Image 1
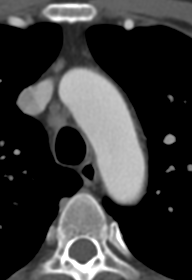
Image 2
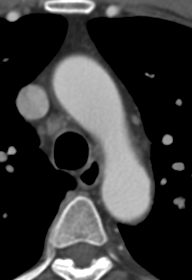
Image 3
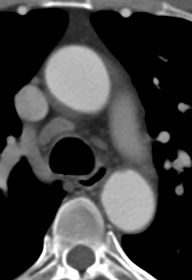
CT angiogram of the aorta, axial stack going downward.
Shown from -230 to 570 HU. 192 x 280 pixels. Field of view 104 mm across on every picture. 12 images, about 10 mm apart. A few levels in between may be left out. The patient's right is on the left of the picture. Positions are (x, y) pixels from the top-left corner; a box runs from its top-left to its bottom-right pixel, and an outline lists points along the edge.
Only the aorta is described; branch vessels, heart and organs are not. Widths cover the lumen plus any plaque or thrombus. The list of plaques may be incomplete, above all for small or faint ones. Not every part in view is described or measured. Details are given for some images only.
Image 3. Ascending aorta outline (71, 46) (83, 47) (93, 52) (106, 71) (108, 81) (106, 99) (92, 111) (77, 109) (61, 101) (51, 91) (46, 80) (46, 70) (50, 60) (60, 50): no aneurysm, dissection or stenosis, short axis about 31 mm (oblique cut). Descending thoracic aorta outline (125, 170) (137, 171) (144, 178) (151, 189) (153, 201) (153, 208) (148, 220) (133, 230) (118, 228) (108, 218) (101, 201) (103, 187) (108, 178) (114, 172): wider than usual, 33 x 28 mm.
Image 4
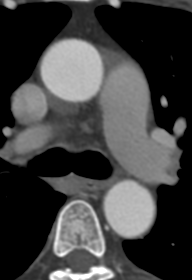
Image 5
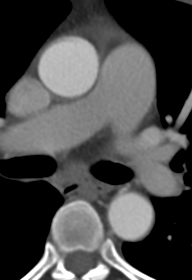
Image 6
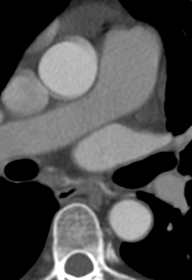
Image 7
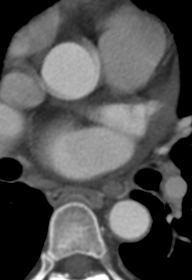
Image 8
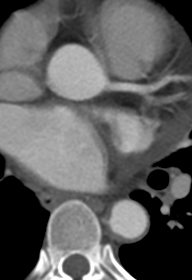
Image 7. Proximal ascending aorta outline (65, 44) (77, 45) (97, 60) (96, 82) (81, 96) (66, 96) (51, 87) (43, 75) (44, 63) (50, 52) (55, 47): single lumen, without aneurysm or stenosis, diameter about 29 mm. Descending thoracic aorta outline (122, 200) (131, 200) (138, 203) (148, 213) (149, 224) (145, 232) (133, 239) (123, 238) (115, 234) (109, 224) (110, 211): normal, 22 x 21 mm.
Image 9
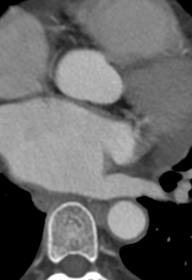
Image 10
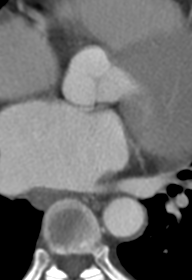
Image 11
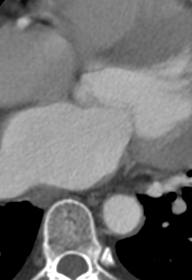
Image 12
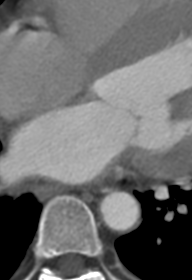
Image 10. Descending thoracic aorta outline (117, 198) (132, 198) (141, 206) (143, 211) (143, 223) (134, 233) (127, 236) (114, 235) (105, 227) (103, 220) (105, 208): unremarkable, measuring 23 by 21 mm.
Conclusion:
Mild dilatation of the descending thoracic aorta, seen on image 3. No dissection or stenosis on these images.